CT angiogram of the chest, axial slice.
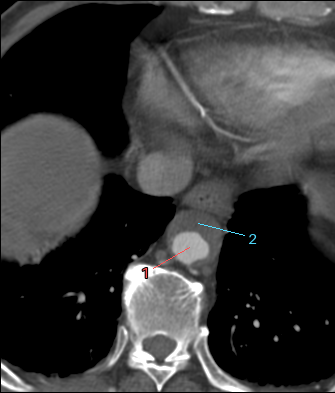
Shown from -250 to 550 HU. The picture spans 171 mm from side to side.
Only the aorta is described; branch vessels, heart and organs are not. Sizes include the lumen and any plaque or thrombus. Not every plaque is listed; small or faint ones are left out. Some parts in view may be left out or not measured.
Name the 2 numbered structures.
1. Contrast-filled lumen of the descending aorta.
2. Wall thickening in the descending aorta.
Non-enhancing wall thickening of the descending aorta.